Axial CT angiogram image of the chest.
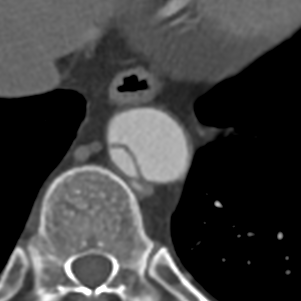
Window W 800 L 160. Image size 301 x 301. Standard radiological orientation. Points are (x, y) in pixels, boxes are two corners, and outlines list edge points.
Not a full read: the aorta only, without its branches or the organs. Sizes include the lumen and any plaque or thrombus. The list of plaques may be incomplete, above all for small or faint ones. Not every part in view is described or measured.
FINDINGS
Descending thoracic aorta (107, 108)-(191, 183): dissection. True lumen: (120, 157), on the right posterior side. False lumen: (157, 147), about 310 HU.
Conclusion:
Dissection of the descending thoracic aorta.